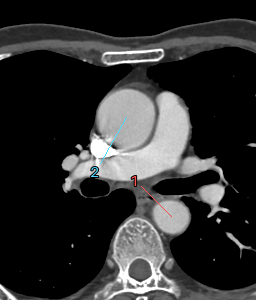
CT angiography of the chest, axial slice.
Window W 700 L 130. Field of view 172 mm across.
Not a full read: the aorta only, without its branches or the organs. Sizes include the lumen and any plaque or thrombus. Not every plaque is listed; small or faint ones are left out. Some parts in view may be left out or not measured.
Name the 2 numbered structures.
1. Lumen of the descending aorta.
2. Lumen of the ascending aorta.
Borderline calibre of the ascending aorta.